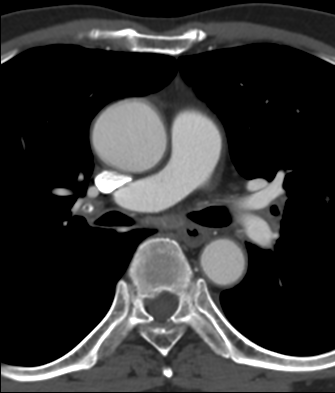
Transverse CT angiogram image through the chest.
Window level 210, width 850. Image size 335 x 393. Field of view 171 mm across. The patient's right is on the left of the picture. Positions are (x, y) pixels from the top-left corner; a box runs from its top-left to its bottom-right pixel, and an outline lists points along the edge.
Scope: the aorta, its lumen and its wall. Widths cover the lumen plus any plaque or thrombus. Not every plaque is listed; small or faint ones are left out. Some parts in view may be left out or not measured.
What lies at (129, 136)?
Patent lumen of the proximal ascending aorta.
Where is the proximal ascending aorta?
Outline (126, 100) (138, 100) (146, 103) (159, 117) (164, 128) (164, 151) (152, 167) (143, 171) (125, 171) (106, 163) (93, 146) (93, 128) (97, 119) (110, 106).
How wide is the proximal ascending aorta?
Measuring 38 by 36 mm.
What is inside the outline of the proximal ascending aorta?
Patent lumen: near 340 HU.
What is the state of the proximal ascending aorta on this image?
Borderline calibre; not dissected or narrowed.
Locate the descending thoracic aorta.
Outline (216, 240) (232, 241) (243, 255) (243, 270) (230, 283) (213, 281) (200, 263) (204, 249).
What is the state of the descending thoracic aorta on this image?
Not aneurysmal, dissected or narrowed.
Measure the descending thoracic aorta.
Diameter about 22 mm.
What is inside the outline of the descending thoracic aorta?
Patent lumen: about 330 HU.